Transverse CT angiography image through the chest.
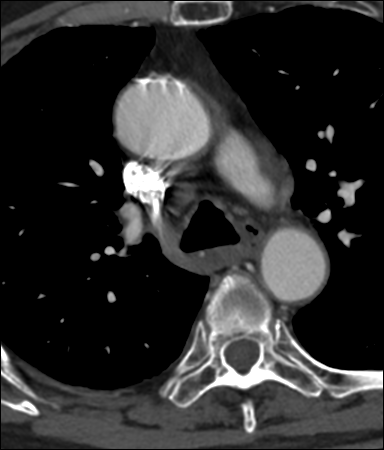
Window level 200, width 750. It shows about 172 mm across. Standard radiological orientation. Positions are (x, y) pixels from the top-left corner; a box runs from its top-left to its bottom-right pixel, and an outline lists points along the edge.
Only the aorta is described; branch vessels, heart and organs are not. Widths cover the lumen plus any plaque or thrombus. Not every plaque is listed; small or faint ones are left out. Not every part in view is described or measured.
Aorta:
Ascending aorta outline (153, 71) (168, 72) (184, 80) (197, 93) (215, 119) (215, 137) (187, 162) (148, 162) (132, 153) (122, 143) (117, 132) (116, 103) (120, 92) (138, 75): mildly dilated, about 40 mm wide, cut at a slant. Lumen: outline (172, 86) (180, 88) (182, 92) (189, 91) (200, 102) (209, 119) (209, 137) (206, 143) (191, 155) (157, 163) (155, 158) (141, 156) (117, 132) (117, 108) (119, 100) (129, 87) (166, 89), about 320 HU. Non-calcified wall material: (213, 124), on the left side, about 70 HU. Wall calcification: (144, 81), on the anterior side.
Descending aorta outline (288, 225) (308, 228) (316, 233) (326, 245) (330, 258) (326, 284) (313, 297) (299, 302) (279, 299) (271, 294) (263, 286) (257, 268) (261, 243) (274, 230): wider than usual, about 34 mm across. Lumen: outline (284, 229) (306, 234) (314, 240) (323, 255) (323, 279) (311, 294) (300, 299) (279, 299) (264, 282) (261, 267) (264, 248) (274, 233). Non-calcified wall material: outline (300, 227) (316, 233) (326, 245) (330, 258) (327, 278) (324, 278) (326, 262) (320, 247) (314, 239) (301, 231), on the left anterior side.
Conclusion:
Mild dilatation of the ascending aorta and descending aorta. Calcified plaque and non-calcified plaque or thrombus.